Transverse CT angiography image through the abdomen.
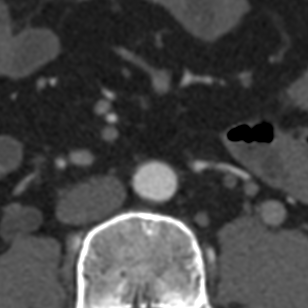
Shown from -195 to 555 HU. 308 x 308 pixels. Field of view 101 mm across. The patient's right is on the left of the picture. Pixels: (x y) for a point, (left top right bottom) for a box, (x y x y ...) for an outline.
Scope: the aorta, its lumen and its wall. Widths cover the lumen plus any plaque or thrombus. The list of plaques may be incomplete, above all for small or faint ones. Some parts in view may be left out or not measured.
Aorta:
Abdominal aorta (135 162 173 200): unremarkable, about 13 mm across.
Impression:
Normal aorta here.